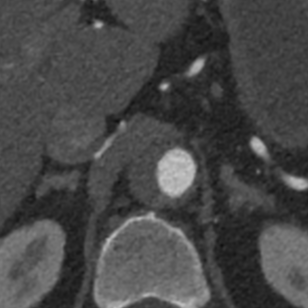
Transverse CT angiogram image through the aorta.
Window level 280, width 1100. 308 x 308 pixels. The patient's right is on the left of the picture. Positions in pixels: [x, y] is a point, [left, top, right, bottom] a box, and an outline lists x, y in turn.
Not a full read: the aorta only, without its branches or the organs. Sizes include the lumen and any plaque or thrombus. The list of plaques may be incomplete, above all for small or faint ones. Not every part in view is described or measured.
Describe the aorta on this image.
Aorta outline [175, 148, 184, 150, 195, 165, 191, 184, 176, 197, 153, 201, 137, 197, 129, 180, 133, 167, 142, 160, 161, 156]: dissection, with two lumens. True lumen: [176, 172], along the left wall, about 510 HU. False lumen: outline [152, 156, 159, 156, 155, 178, 165, 199, 148, 201, 133, 193, 129, 177, 138, 162], on the right side, about 40 HU.